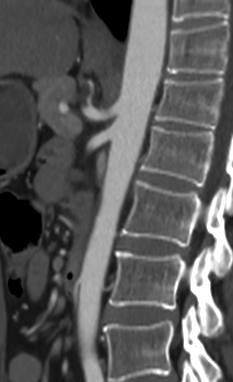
CT angiogram of the abdomen, sagittal view.
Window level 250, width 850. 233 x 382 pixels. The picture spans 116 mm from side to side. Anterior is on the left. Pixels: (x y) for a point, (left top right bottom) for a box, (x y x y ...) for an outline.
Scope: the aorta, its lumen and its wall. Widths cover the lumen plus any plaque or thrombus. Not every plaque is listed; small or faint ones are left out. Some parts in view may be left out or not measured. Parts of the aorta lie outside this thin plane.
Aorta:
Aorta from the descending thoracic part to the abdominal part outline (134 0 166 0 166 32 158 82 138 157 118 211 109 253 111 260 100 290 91 344 98 362 93 363 84 360 87 354 79 331 80 259 82 252 88 250 102 203): single lumen, without aneurysm or stenosis, greatest width here about 18 mm.
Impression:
No aneurysm, dissection or stenosis here.